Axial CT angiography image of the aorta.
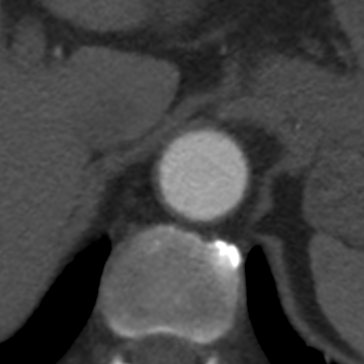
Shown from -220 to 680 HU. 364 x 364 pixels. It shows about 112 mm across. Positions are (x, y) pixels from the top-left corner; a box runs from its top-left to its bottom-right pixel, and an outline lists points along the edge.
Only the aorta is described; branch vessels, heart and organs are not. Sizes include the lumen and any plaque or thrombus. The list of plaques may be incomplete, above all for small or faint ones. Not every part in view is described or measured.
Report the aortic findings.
Aorta (154, 131)-(245, 224): not aneurysmal, dissected or narrowed, diameter about 28 mm. Patent lumen: about 330 HU. Non-calcified plaque or thrombus: outline (157, 182) (164, 198) (178, 212) (189, 216) (190, 222) (181, 222) (160, 203) (154, 189), along the right posterior wall.